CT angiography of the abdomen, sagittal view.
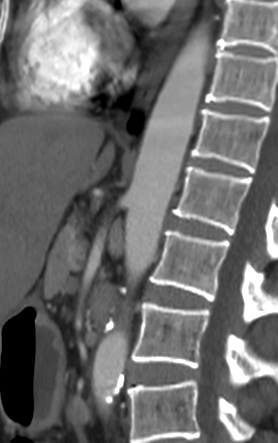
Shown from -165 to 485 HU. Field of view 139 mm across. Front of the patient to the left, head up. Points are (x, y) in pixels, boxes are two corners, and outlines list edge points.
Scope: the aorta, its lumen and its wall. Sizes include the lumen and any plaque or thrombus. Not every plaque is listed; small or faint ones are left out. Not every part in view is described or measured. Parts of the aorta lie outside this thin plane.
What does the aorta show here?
Aorta from the diaphragm to the abdominal part outline (193, 39) (204, 42) (204, 49) (202, 82) (196, 98) (191, 131) (165, 205) (152, 257) (145, 267) (138, 272) (132, 272) (128, 261) (126, 239) (126, 225) (130, 211) (127, 196) (133, 186) (139, 156) (155, 106) (179, 58) (185, 53) (189, 44) (193, 43) (187, 41): not aneurysmal, dissected or narrowed, greatest width here about 20 mm.
Abdominal aorta (94, 319)-(127, 404): no aneurysm, dissection or stenosis, greatest width here about 14 mm. Lumen: (109, 361), near 240 HU. Non-calcified plaque or thrombus: (120, 325), about 100 HU. Calcified plaque: (109, 326); (109, 399); (120, 382).